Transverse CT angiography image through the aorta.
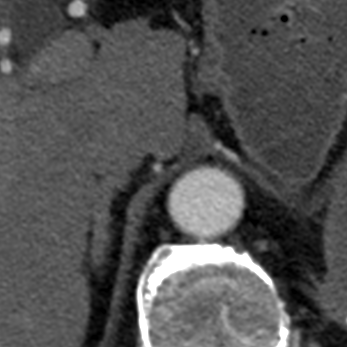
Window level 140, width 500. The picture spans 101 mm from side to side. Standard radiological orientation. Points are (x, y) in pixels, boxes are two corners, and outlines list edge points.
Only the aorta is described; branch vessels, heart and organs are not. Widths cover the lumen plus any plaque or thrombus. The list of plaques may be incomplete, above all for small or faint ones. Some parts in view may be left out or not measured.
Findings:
Aorta (170, 167)-(243, 239): single lumen, without aneurysm or stenosis, 22 x 21 mm. Patent lumen: near 230 HU.
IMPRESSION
No aneurysm, dissection or stenosis here.